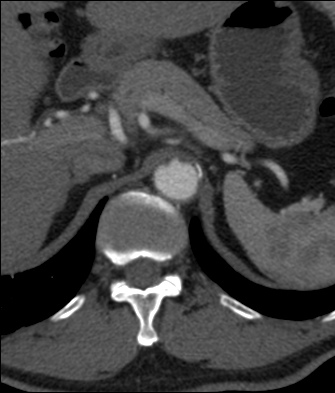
CT angiogram of the aorta, axial slice.
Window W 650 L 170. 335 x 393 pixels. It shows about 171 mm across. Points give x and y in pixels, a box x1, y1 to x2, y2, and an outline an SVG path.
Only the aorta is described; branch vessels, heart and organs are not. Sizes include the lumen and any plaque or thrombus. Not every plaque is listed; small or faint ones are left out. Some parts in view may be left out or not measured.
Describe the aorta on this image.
Aorta x1=155 y1=155 x2=201 y2=202: single lumen, without aneurysm or stenosis, about 25 mm across. Contrast-filled lumen: (x=177, y=181). Non-calcified wall material: outline M171 155L184 156L191 163H182L173 159L168 165L160 164L165 157Z, on the anterior side; outline M198 181L201 182V189L194 198L185 202L184 199L195 192Z, on the left posterior side.